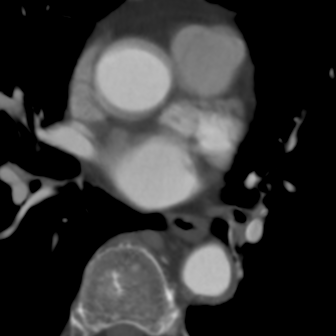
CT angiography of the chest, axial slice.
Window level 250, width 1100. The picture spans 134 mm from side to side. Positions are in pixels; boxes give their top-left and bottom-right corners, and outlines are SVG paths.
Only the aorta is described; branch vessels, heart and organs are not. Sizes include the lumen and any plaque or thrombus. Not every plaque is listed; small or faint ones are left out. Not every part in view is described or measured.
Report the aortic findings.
Proximal ascending aorta: x1=94 y1=41 x2=172 y2=114
- finding: not aneurysmal, dissected or narrowed
- size: 32 x 30 mm
- lumen: about 490 HU
Descending thoracic aorta: x1=181 y1=244 x2=231 y2=295
- finding: single lumen, without aneurysm or stenosis
- size: about 21 mm across
- lumen: about 500 HU